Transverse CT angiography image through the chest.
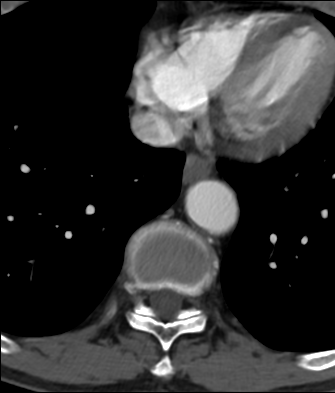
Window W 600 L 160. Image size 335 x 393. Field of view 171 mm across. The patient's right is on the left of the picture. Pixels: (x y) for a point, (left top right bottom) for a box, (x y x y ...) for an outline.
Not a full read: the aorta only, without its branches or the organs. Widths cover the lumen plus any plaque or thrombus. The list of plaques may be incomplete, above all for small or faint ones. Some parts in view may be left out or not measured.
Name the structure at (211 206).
Patent lumen of the descending thoracic aorta.
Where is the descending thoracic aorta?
(187 181 239 235).
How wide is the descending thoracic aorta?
Measuring 30 by 25 mm.
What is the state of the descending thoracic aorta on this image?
Single lumen, without aneurysm or stenosis.
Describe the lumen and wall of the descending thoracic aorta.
Patent lumen: about 280 HU.